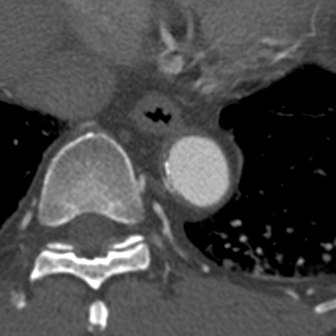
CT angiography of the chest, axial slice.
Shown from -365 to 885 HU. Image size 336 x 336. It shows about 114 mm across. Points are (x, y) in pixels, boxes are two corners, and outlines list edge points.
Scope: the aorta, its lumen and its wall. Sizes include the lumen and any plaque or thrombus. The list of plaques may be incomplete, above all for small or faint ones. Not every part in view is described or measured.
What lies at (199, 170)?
Lumen of the descending thoracic aorta.
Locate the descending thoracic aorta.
(162, 136)-(228, 204).
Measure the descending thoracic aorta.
About 23 mm across.
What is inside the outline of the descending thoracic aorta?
Lumen: near 510 HU.
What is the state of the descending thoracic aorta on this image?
No aneurysm, dissection or stenosis.